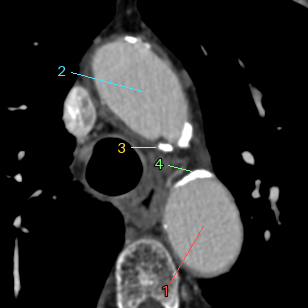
CT angiography of the chest, axial slice.
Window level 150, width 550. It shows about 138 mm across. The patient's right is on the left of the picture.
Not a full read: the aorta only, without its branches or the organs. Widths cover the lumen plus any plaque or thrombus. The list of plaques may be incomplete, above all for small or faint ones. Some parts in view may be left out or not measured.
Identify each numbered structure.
1. Contrast-filled lumen of the descending thoracic aorta.
2. Contrast-filled lumen of the ascending aorta.
3. Wall calcification in the ascending aorta.
4. Wall calcification in the descending thoracic aorta.
Mild dilatation of the descending thoracic aorta. Atherosclerosis, with calcified plaque.